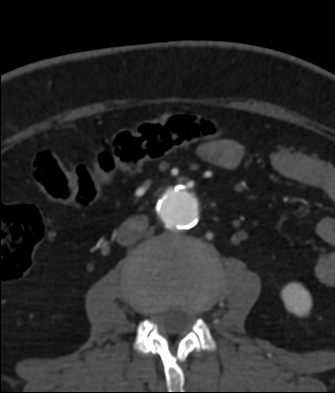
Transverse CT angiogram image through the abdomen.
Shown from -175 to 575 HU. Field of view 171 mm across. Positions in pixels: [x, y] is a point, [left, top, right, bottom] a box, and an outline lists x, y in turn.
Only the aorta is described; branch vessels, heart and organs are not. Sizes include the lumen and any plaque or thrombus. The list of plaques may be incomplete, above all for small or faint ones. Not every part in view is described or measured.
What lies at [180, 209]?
Patent lumen of the abdominal aorta.
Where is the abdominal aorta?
[156, 185, 198, 231].
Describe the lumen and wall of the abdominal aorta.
Patent lumen: outline [170, 188, 176, 195, 186, 191, 197, 202, 197, 217, 186, 224, 175, 224, 172, 228, 169, 228, 160, 216, 162, 206, 169, 198, 166, 190], about 350 HU. Wall calcification: [159, 203], on the right side; [178, 187], along the anterior wall; [193, 223], along the left posterior wall.
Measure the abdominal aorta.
Measuring 25 by 21 mm.
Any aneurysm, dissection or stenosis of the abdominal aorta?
No aneurysm, dissection or stenosis.